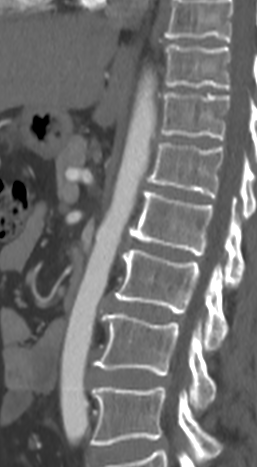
Sagittal CT angiogram reformat of the abdominal aorta.
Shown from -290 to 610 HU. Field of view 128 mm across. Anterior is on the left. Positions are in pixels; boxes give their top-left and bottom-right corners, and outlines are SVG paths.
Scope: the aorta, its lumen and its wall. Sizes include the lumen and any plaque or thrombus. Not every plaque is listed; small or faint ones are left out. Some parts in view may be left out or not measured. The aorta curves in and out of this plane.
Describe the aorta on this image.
Abdominal aorta: outline M144 87H150L152 131L145 169L138 178L132 206L119 234L92 316L82 375V396L86 404L84 417L63 408L62 359L73 308L97 241L96 235L112 206L130 129Z
- finding: single lumen, without aneurysm or stenosis
- size: cut off-center by this plane